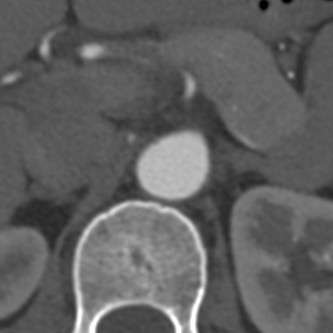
Axial CT angiography image of the abdomen.
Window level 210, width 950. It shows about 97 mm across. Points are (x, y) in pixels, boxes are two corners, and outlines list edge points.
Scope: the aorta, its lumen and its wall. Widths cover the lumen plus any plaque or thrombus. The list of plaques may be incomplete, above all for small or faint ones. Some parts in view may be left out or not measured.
Findings:
Abdominal aorta outline (162, 137) (199, 142) (208, 151) (208, 173) (194, 194) (159, 198) (140, 186) (138, 158): not aneurysmal, dissected or narrowed, measuring 22 by 18 mm. Lumen: about 420 HU.
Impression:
No aneurysm, dissection or stenosis here.